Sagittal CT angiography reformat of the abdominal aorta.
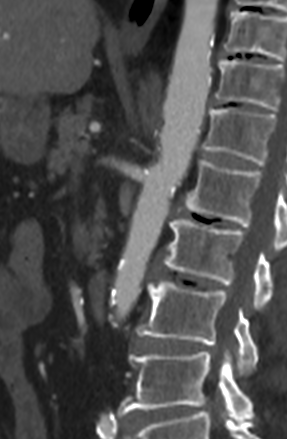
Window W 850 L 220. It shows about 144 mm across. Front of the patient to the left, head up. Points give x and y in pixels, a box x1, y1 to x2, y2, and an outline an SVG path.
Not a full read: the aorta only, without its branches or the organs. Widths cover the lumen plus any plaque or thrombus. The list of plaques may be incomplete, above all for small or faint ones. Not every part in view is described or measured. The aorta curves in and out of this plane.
FINDINGS
Aorta from the descending thoracic part to the abdominal part outline M187 0H215L211 84L199 125L202 131L179 180L182 183L167 200V213L144 263L142 290L121 318H113L111 287L144 188L140 170L159 162L163 155L156 132L165 124L164 105Z: not aneurysmal, dissected or narrowed, greatest width here about 20 mm. Non-calcified wall material: (x=113, y=310), near 100 HU. Wall calcification: (x=113, y=292); (x=122, y=262); (x=172, y=190); (x=210, y=79); (x=211, y=43).
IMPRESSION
No aneurysm, dissection or stenosis here. Atherosclerosis, with calcified and non-calcified wall material.